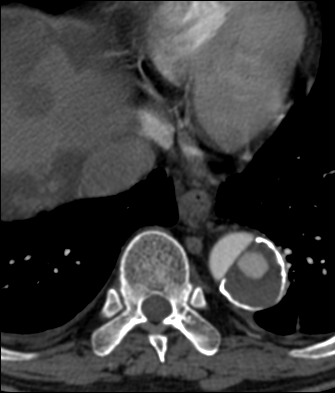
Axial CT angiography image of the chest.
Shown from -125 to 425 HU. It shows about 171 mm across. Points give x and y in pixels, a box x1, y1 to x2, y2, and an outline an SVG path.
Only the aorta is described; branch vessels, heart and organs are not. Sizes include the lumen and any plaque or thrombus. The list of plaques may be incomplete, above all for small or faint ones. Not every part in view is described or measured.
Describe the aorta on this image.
Descending thoracic aorta x1=210 y1=232 x2=286 y2=309: dissection, with two lumens, measuring 43 by 36 mm. True lumen: outline M235 232L250 233L253 237L224 275L220 279H216L210 269L211 250L226 234Z, along the right anterior wall. False lumen: outline M247 252L261 254L268 265L257 278L246 275L238 266V259Z, about 160 HU. Non-calcified wall material: outline M252 242L256 244L261 242L270 249L281 268L279 270L281 284L277 296L271 302L257 307L239 303L231 297L224 286L227 280L225 274L234 262L246 276L253 279L259 278L269 267L261 253L245 250Z, on the left posterior side. Wall calcification: (x=222, y=289), on the right posterior side; (x=259, y=239), along the anterior wall.